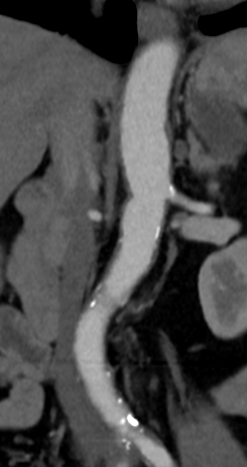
CT angiography of the abdomen, coronal view.
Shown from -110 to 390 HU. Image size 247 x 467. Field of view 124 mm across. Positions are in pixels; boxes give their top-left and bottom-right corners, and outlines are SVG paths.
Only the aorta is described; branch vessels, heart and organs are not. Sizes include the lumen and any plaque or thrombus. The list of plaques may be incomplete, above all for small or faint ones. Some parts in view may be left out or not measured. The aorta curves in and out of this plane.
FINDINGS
Aorta from the diaphragm to the abdominal part x1=75 y1=37 x2=185 y2=436: not aneurysmal, dissected or narrowed, up to about 23 mm wide on this picture. Non-calcified plaque or thrombus: (x=109, y=268); (x=111, y=428); (x=148, y=44). Calcified plaque: (x=92, y=304); (x=119, y=401); (x=133, y=421); (x=171, y=188).
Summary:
No aneurysm, dissection or stenosis here. Atherosclerosis, with calcified and non-calcified wall material.